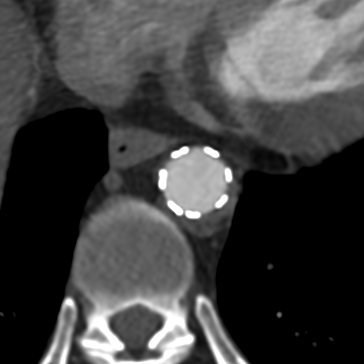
Axial CT angiogram image of the chest.
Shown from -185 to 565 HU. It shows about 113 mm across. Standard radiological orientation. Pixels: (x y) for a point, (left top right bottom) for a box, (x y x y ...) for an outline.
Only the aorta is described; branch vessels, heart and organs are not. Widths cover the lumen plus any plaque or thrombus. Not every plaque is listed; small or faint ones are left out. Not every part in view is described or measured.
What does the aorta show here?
Descending aorta outline (195 148 212 155 238 179 238 199 229 220 209 234 201 234 177 221 168 212 165 196 168 166 179 155): not aneurysmal, dissected or narrowed, measuring 26 by 23 mm. Contrast-filled lumen: outline (195 148 223 165 226 181 223 195 202 213 184 211 165 196 168 166 179 155), on the right anterior side. Non-calcified plaque or thrombus: (212 220), on the left posterior side. A stent is in place; its struts show as bright spots around the lumen.